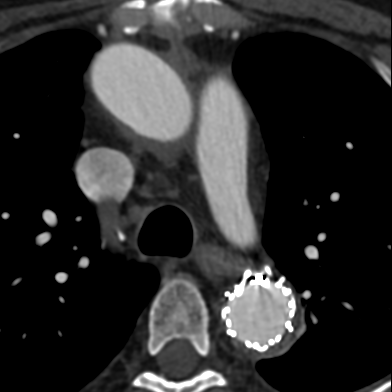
Transverse CT angiogram image through the chest.
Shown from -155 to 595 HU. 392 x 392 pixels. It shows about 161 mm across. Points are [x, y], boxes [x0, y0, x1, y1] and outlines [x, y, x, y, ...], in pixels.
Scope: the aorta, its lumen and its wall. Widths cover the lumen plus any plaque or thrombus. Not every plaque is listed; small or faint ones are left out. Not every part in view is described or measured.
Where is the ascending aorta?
[91, 43, 192, 139].
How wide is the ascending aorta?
Short axis about 30 mm (oblique cut).
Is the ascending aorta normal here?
Single lumen, without aneurysm or stenosis.
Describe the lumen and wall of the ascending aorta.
Lumen: about 350 HU.
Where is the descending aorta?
[227, 271, 304, 356].
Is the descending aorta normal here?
Wider than usual; no dissection or stenosis.
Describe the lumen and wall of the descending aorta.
Lumen: [260, 310], about 340 HU. Non-calcified wall material: [289, 338], on the left posterior side. Bright stent struts ring the lumen.
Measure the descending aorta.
Diameter about 33 mm.